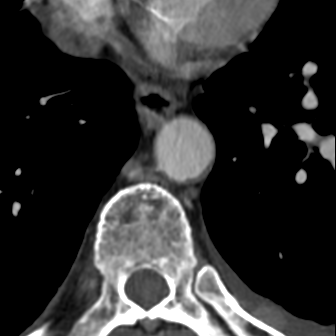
Axial CT angiography image of the chest.
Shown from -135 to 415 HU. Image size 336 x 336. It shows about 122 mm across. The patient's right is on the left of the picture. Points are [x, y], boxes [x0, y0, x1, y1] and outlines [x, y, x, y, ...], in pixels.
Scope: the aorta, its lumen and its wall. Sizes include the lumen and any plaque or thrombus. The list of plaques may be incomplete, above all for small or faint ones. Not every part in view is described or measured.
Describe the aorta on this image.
Descending aorta: outline [173, 119, 190, 119, 198, 123, 207, 132, 213, 147, 213, 158, 207, 172, 190, 181, 177, 181, 158, 165, 157, 138, 162, 127]
- finding: single lumen, without aneurysm or stenosis
- size: diameter about 22 mm